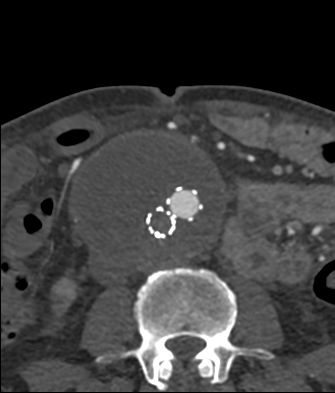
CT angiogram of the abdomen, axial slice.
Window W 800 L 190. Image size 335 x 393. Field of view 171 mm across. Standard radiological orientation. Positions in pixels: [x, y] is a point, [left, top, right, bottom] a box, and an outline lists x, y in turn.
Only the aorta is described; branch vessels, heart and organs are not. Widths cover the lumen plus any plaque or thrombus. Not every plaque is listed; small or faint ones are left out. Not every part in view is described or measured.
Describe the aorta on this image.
Abdominal aorta [72, 128, 224, 265]: aneurysmal dilatation, measuring 79 by 71 mm. Lumen: outline [181, 188, 195, 194, 197, 198, 193, 200, 197, 211, 192, 217, 189, 215, 177, 216, 168, 203, 176, 190], on the left side, near 370 HU. Non-calcified wall material: [122, 180], around most of the circumference. A stent is in place; its struts show as bright spots around the lumen.